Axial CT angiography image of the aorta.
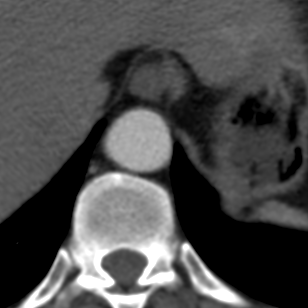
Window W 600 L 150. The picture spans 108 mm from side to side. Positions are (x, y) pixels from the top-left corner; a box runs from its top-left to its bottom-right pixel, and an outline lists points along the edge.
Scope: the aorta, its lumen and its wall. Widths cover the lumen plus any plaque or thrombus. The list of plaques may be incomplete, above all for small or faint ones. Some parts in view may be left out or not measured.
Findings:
Aorta outline (137, 110) (155, 114) (164, 123) (170, 141) (168, 156) (150, 170) (123, 166) (108, 151) (108, 135) (114, 125) (125, 114): single lumen, without aneurysm or stenosis, 22 x 21 mm.
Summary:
No aneurysm, dissection or stenosis here.